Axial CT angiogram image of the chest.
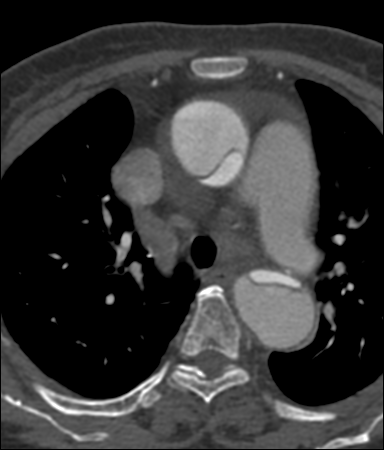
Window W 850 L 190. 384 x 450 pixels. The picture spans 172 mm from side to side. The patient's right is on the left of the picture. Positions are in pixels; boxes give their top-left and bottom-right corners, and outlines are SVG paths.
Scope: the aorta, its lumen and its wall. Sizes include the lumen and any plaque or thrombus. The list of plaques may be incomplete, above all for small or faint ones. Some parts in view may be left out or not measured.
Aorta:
Ascending aorta x1=171 y1=101 x2=248 y2=186: dissection, with two lumens, about 34 mm wide, cut at a slant. True lumen: outline M230 150L246 151L239 174L225 185L211 186L201 183L200 179H206L210 174L208 170Z, along the left posterior wall, about 380 HU. False lumen: (x=203, y=132), near 290 HU.
Descending thoracic aorta x1=234 y1=269 x2=314 y2=347: dissected, with a true and a false lumen, measuring 40 by 31 mm. True lumen: (x=268, y=277), along the anterior wall, about 410 HU. False lumen: (x=279, y=316), about 240 HU.
IMPRESSION
Dissection of the ascending aorta and descending thoracic aorta. The ascending aorta is involved: Stanford type A.